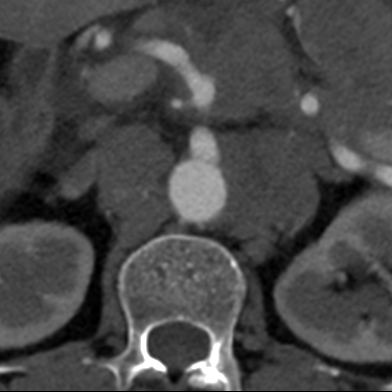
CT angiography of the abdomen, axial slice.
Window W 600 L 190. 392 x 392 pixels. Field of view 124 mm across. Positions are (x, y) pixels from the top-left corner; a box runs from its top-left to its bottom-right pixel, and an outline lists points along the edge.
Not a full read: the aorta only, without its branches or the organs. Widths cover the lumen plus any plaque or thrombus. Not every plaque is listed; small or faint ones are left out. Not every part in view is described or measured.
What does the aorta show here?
Abdominal aorta: (171, 157)-(223, 219)
- finding: no aneurysm, dissection or stenosis
- size: measuring 20 by 17 mm